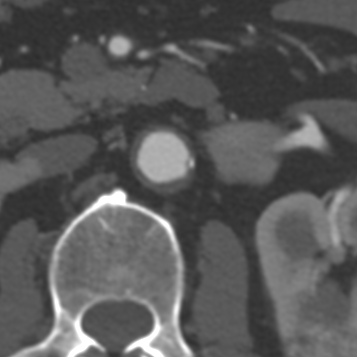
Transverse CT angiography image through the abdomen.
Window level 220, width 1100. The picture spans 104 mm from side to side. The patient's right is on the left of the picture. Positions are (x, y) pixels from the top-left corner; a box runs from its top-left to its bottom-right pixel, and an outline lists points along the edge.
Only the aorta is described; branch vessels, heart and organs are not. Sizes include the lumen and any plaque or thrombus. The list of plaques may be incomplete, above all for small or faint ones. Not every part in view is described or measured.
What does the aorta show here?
Abdominal aorta (137, 132)-(191, 182): no aneurysm, dissection or stenosis, about 15 mm across.